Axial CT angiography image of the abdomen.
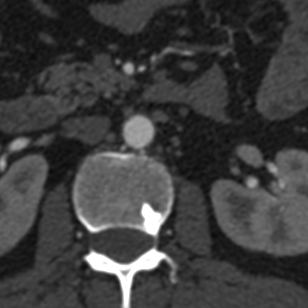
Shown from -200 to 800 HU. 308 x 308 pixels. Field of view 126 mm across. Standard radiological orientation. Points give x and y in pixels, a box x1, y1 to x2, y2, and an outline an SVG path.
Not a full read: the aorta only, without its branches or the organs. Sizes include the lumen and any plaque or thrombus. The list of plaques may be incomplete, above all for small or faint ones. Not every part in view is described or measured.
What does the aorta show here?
Abdominal aorta outline M133 115H143L153 125V137L143 148L131 147L123 137L124 122Z: unremarkable, 14 x 13 mm. Lumen: near 410 HU.